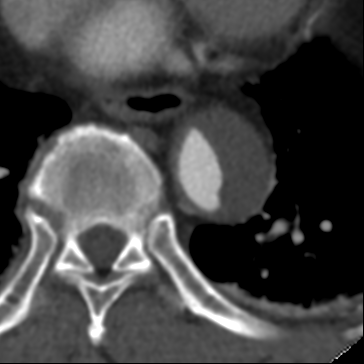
Axial CT angiography image of the chest.
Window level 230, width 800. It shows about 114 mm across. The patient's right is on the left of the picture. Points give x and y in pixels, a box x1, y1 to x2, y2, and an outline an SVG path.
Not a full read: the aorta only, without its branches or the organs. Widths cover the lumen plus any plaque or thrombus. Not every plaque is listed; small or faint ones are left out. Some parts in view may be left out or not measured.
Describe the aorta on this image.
Descending aorta: outline M215 112L237 114L255 124L267 138L273 157V175L267 194L248 213L228 220L207 218L187 207L176 194L170 175V157L176 138L196 118Z
- finding: non-enhancing wall thickening beside a narrowed lumen
- size: 34 x 33 mm
- patent lumen: outline M191 129L203 136L216 155L220 185L215 209L198 205L180 183L178 159Z, on the right side, taking 30% of the vessel's area, near 390 HU
- wall thickening: (x=244, y=160), nearly circumferential